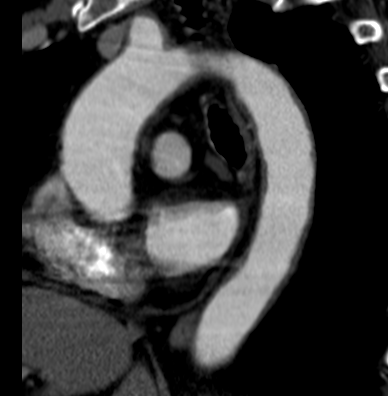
Oblique sagittal (candy-cane) CT angiogram reformat of the thoracic aorta.
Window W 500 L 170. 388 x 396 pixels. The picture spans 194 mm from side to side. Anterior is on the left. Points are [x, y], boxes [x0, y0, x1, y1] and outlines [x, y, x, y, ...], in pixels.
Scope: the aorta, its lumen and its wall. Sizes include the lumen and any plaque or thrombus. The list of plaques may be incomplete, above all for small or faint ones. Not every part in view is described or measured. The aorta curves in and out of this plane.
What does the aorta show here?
Aorta from the ascending part to the arch outline [153, 44, 185, 49, 198, 59, 202, 56, 203, 65, 201, 61, 200, 70, 163, 98, 138, 130, 130, 166, 129, 213, 120, 220, 100, 220, 86, 210, 62, 176, 66, 119, 81, 92, 126, 46]: slightly wide in the ascending part (borderline), with no dissection or stenosis, greatest width here about 36 mm.
Aorta from the arch to the descending thoracic part outline [207, 53, 264, 59, 296, 94, 315, 137, 315, 207, 304, 248, 289, 266, 277, 302, 220, 360, 228, 363, 198, 380, 190, 363, 199, 360, 198, 316, 250, 250, 260, 207, 259, 142, 235, 107, 234, 81, 207, 69]: single lumen, without dissection or stenosis; this cut does not show the true width, up to about 29 mm wide on this picture. Non-calcified wall material: outline [193, 361, 207, 365, 217, 364, 220, 361, 227, 363, 216, 368, 215, 375, 212, 377, 198, 380, 191, 374, 191, 370, 197, 367, 193, 365]; outline [233, 94, 237, 94, 251, 113, 257, 129, 257, 139, 252, 138, 245, 117, 235, 107]; outline [287, 271, 290, 275, 287, 282, 281, 284, 283, 289, 278, 294, 277, 302, 269, 309, 267, 315, 258, 320, 259, 314, 276, 287, 282, 283].